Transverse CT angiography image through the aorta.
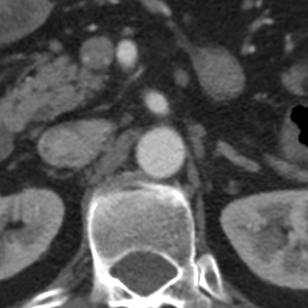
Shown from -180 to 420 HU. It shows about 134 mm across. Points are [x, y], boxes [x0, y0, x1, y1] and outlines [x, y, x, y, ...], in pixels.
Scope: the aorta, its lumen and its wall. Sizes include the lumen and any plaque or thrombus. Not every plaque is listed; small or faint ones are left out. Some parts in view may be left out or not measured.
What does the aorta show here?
Aorta [138, 130, 183, 176]: not aneurysmal, dissected or narrowed, measuring 21 by 20 mm.